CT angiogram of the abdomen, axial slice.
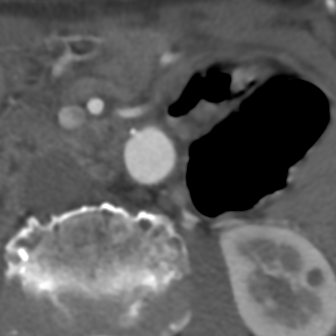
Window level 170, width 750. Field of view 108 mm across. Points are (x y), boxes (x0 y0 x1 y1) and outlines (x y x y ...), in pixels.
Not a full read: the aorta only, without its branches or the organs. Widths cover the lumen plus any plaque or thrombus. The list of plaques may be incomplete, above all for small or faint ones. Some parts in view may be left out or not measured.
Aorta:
Abdominal aorta (125 129 172 182): single lumen, without aneurysm or stenosis, diameter about 17 mm.
Impression:
No aneurysm, dissection or stenosis here.